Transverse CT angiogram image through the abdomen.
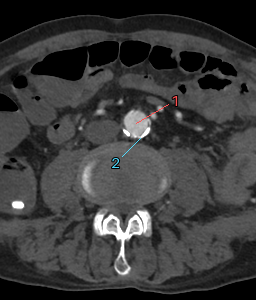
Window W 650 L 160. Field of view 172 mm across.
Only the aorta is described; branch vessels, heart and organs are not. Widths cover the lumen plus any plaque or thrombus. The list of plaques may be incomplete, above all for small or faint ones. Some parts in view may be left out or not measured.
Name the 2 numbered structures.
1. Contrast-filled lumen of the abdominal aorta.
2. Calcified plaque in the abdominal aorta.
No aneurysm, dissection or stenosis here. Atherosclerosis, with aortic wall calcification.